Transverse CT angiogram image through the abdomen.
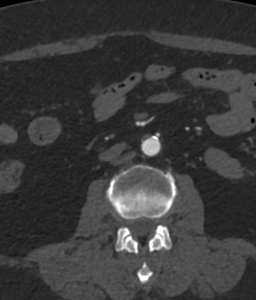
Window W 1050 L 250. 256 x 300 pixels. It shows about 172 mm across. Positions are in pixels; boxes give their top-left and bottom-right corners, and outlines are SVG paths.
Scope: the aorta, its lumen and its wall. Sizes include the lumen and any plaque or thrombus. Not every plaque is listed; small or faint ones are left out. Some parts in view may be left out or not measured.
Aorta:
Abdominal aorta outline M145 135H156L158 137L159 148L153 154H147L142 149V138Z: single lumen, without aneurysm or stenosis, measuring 14 by 12 mm. Lumen: outline M150 138H152L154 142L158 141L159 144L158 150L153 154H147L142 149L143 142Z, near 510 HU. Wall calcification: (x=154, y=137), along the left anterior wall.
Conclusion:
No aneurysm, dissection or stenosis here. Atherosclerosis, with aortic wall calcification.